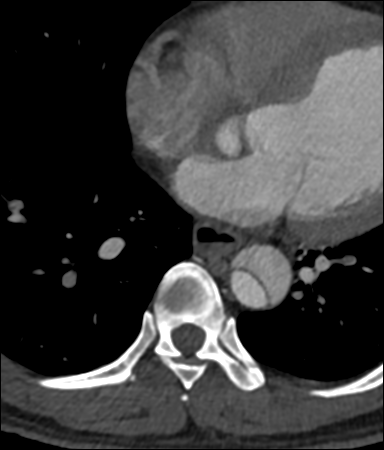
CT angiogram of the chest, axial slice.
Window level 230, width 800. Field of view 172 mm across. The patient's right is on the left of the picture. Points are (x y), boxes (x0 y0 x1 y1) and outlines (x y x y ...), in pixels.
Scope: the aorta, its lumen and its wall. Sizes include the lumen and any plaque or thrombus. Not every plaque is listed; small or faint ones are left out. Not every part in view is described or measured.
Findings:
Descending thoracic aorta (231 246 288 306): dissection, with two lumens, 28 x 26 mm. True lumen: outline (235 271 248 273 263 288 267 300 263 306 246 305 236 296 231 287 231 276), on the right posterior side, about 340 HU. False lumen: outline (252 246 269 246 277 251 288 265 287 288 275 302 271 301 264 282 247 267 247 262 245 266 234 266 237 255), along the left anterior wall, near 270 HU.
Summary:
Dissection of the descending thoracic aorta.